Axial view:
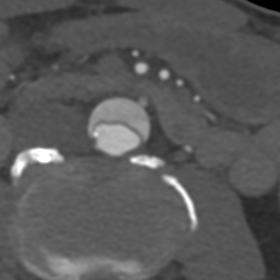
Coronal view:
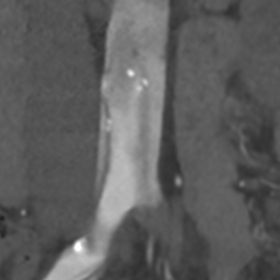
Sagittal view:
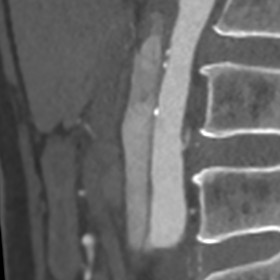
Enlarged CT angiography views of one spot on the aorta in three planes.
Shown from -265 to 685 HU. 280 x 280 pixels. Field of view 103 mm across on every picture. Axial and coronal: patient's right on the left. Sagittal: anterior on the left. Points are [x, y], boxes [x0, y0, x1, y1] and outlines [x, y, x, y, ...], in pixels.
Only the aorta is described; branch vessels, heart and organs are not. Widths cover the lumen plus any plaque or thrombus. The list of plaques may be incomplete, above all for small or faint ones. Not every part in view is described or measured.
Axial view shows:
Abdominal aorta [89, 100, 149, 155]: dissected, with a true and a false lumen, diameter about 21 mm. True lumen: outline [89, 118, 94, 118, 97, 125, 116, 125, 120, 121, 139, 142, 121, 155, 110, 155, 97, 146, 96, 137, 100, 135, 100, 129, 97, 125, 90, 129], along the posterior wall, near 400 HU. False lumen: outline [106, 100, 137, 103, 147, 116, 147, 136, 140, 139, 137, 136, 139, 131, 127, 121, 111, 119, 106, 122, 93, 117, 93, 111], on the left anterior side, about 270 HU. Calcified plaque: [96, 134], on the right side.
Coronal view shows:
Abdominal aorta [98, 0, 170, 196]: dissection, up to about 22 mm wide on this picture. True lumen: [124, 168]. False lumen: [140, 13], near 230 HU. Calcified plaque: [131, 73].
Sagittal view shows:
Abdominal aorta [143, 0, 215, 25]: no aneurysm, dissection or stenosis, cut off-center by this plane. Lumen: [194, 12]. Non-calcified wall material: [159, 9].
Abdominal aorta [122, 16, 210, 235]: dissection, up to about 22 mm wide on this picture. True lumen: [167, 195]. False lumen: [137, 130], near 280 HU. Non-calcified wall material: [163, 27]; [192, 89]. Calcified plaque: [156, 112].
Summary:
Dissection of the abdominal aorta. Calcified and non-calcified wall material.